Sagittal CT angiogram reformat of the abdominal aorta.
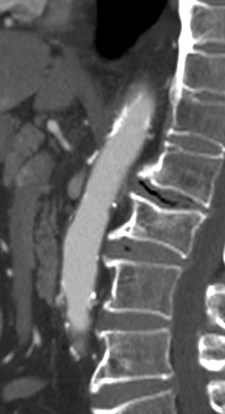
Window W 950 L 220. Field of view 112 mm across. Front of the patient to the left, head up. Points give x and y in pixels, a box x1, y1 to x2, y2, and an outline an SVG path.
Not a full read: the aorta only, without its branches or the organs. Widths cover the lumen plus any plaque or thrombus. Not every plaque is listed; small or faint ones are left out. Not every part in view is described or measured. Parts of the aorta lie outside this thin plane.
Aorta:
Abdominal aorta outline M138 92L148 99L152 126L125 166L112 199L117 207L100 234L87 340H70L64 324L71 319L61 296L66 227L94 172L97 162L90 156L106 147L117 111Z: no aneurysm, dissection or stenosis, cut off-center by this plane. Lumen: (x=84, y=241), about 400 HU. Non-calcified plaque or thrombus: (x=110, y=210), near 90 HU. Calcified plaque: (x=63, y=283); (x=67, y=324); (x=90, y=160); (x=93, y=295); (x=117, y=124); (x=146, y=122).
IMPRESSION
No aneurysm, dissection or stenosis here. Atherosclerosis, with calcified and non-calcified wall material.